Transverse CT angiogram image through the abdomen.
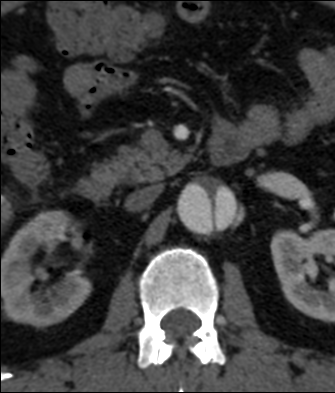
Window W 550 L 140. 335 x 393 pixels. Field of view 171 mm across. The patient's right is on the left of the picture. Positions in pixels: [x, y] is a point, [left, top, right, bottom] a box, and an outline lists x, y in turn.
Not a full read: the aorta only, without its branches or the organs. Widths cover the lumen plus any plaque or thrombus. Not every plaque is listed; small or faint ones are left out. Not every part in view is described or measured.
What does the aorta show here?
[{"segment": "abdominal aorta", "location": "outline [201, 178, 215, 179, 226, 186, 235, 201, 235, 216, 231, 222, 221, 230, 211, 233, 200, 233, 187, 227, 178, 212, 178, 201, 182, 191, 191, 182]", "finding": "dissected, with a true and a false lumen", "size": "30 x 28 mm", "true lumen": "outline [221, 186, 225, 187, 233, 196, 235, 216, 226, 227, 218, 230, 215, 224, 215, 198, 216, 191], along the left wall, near 220 HU", "false lumen": "outline [193, 183, 205, 190, 210, 201, 213, 229, 208, 233, 194, 231, 186, 226, 178, 212, 178, 201, 182, 191, 187, 185], on the right side, near 210 HU", "non-calcified plaque or thrombus": "[210, 185], on the anterior side"}]